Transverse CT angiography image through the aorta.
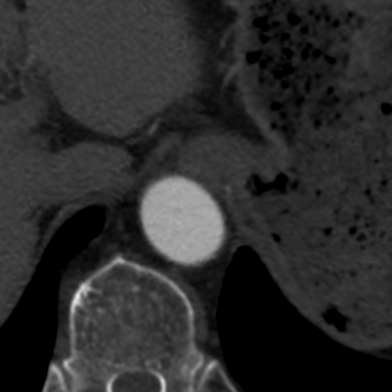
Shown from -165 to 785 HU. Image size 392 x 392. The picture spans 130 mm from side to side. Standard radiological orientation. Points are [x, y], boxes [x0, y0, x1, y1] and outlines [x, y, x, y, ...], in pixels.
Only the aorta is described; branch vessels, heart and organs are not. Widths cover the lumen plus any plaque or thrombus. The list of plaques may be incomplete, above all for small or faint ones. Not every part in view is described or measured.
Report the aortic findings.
Aorta outline [170, 176, 187, 178, 203, 188, 222, 217, 222, 240, 218, 248, 208, 258, 194, 264, 171, 260, 149, 240, 143, 226, 143, 199, 147, 191]: unremarkable, short axis about 25 mm (oblique cut). Lumen: about 440 HU.